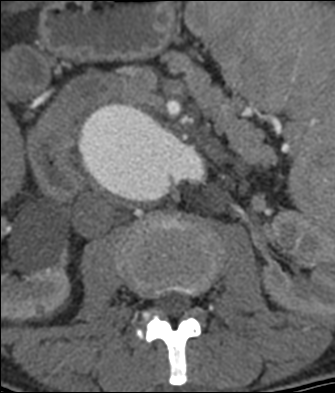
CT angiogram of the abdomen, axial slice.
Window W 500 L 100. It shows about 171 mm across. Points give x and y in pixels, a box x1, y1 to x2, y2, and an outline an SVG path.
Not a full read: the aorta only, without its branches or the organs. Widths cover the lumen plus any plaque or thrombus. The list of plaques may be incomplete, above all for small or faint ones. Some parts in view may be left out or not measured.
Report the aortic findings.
Abdominal aorta: x1=80 y1=103 x2=202 y2=201
- finding: aneurysmal dilatation
- size: about 44 mm wide, cut at a slant
- contrast-filled lumen: near 200 HU